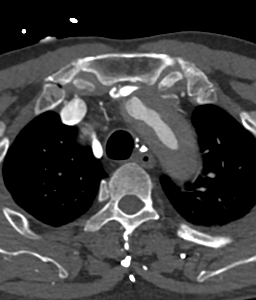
CT angiography of the upper chest, axial slice.
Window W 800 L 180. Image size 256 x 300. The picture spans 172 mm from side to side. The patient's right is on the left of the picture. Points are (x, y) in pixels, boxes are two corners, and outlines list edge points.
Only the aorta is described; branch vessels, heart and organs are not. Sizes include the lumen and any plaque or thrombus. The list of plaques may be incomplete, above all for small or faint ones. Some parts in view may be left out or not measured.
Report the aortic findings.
Aortic arch outline (139, 89) (155, 92) (162, 100) (177, 111) (179, 117) (190, 128) (195, 142) (196, 165) (194, 170) (186, 178) (172, 176) (143, 138) (122, 116) (120, 112) (120, 103): dissection, cut lengthwise, about 29 mm wide. True lumen: outline (132, 97) (136, 97) (146, 108) (158, 114) (159, 118) (174, 135) (177, 144) (176, 148) (171, 148) (166, 145) (150, 125) (142, 119) (135, 118) (128, 112) (126, 103), near 330 HU. False lumen: (180, 162), near 80 HU.